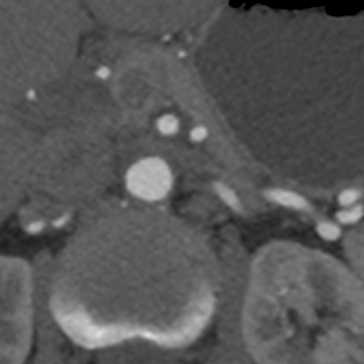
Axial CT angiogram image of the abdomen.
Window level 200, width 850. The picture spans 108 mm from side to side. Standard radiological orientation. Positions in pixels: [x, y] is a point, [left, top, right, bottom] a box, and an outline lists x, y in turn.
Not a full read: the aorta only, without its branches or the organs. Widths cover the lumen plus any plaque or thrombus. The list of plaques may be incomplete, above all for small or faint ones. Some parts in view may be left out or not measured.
Findings:
Abdominal aorta outline [140, 159, 161, 159, 168, 166, 170, 187, 160, 199, 143, 199, 126, 187, 126, 173]: no aneurysm, dissection or stenosis, diameter about 13 mm.
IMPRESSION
No aneurysm, dissection or stenosis here.